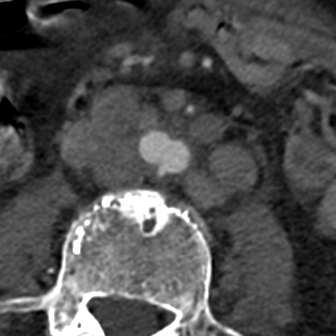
Transverse CT angiography image through the abdomen.
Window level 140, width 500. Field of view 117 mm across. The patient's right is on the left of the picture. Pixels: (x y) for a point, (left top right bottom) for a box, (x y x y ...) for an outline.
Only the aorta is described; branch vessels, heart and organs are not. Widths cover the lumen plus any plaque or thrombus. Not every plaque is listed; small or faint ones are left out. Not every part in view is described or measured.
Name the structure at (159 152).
Contrast-filled lumen of the abdominal aorta.
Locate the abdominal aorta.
(139 131 188 170).
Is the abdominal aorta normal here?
No aneurysm, dissection or stenosis.
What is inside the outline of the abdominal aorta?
Contrast-filled lumen: about 210 HU.
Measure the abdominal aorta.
At or near the bifurcation, short axis about 12 mm.